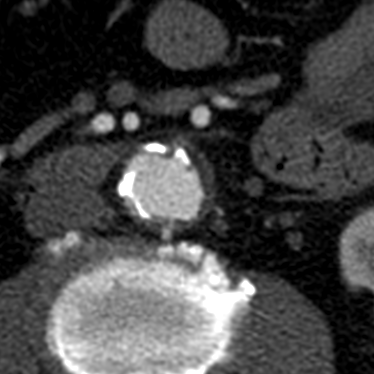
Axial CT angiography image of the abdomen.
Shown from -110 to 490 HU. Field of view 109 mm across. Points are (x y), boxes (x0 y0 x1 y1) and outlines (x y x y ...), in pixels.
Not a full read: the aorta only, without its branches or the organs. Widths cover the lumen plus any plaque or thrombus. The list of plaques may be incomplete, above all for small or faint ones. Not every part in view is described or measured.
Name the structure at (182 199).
Lumen of the abdominal aorta.
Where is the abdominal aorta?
Outline (163 142 178 142 194 149 213 175 213 198 208 210 194 224 177 231 147 226 122 196 122 179 129 163 150 144).
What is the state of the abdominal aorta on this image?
Mildly dilated; no dissection or stenosis.
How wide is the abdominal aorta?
Diameter about 26 mm.
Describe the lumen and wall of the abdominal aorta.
Lumen: (182 199). Non-calcified plaque or thrombus: outline (154 218 190 220 191 224 177 231 159 231 146 224), on the posterior side; outline (190 148 208 163 213 175 213 198 202 215 198 209 204 193 198 173 191 167 193 159 187 153), on the left side. Calcified plaque: (126 187), on the right side; (142 213), on the right posterior side; (160 148), on the anterior side; (180 153), along the left anterior wall.